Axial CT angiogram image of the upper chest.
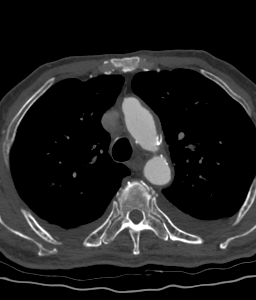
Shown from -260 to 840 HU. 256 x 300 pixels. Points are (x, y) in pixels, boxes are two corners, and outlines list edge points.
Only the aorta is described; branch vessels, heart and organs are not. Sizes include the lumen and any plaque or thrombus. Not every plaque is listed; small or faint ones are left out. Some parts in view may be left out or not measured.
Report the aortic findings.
Aortic arch outline (125, 99) (138, 99) (159, 124) (159, 132) (162, 134) (159, 152) (169, 163) (170, 169) (170, 180) (163, 185) (151, 183) (143, 174) (143, 167) (151, 157) (151, 152) (141, 148) (139, 145) (136, 145) (134, 139) (126, 128) (124, 114) (120, 111) (122, 102): no aneurysm, dissection or stenosis. Non-calcified wall material: outline (154, 118) (156, 119) (159, 124) (159, 130) (158, 131) (156, 128). Wall calcification: (158, 143); (166, 163).